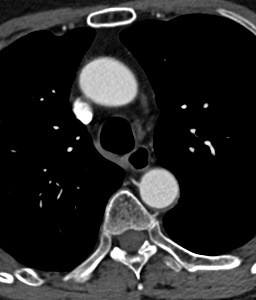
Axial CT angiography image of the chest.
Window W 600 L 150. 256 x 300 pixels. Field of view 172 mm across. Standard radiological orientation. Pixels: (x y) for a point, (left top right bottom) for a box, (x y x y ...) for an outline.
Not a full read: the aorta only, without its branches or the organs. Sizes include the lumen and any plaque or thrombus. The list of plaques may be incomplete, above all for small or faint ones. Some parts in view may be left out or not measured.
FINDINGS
Ascending aorta outline (100 57 108 57 117 60 133 74 137 90 135 96 129 102 121 105 109 106 94 102 84 95 80 88 80 73 89 62): single lumen, without aneurysm or stenosis, short axis about 32 mm (oblique cut). Lumen: about 320 HU.
Descending thoracic aorta outline (151 169 164 169 168 171 176 181 178 196 175 202 167 209 154 209 148 205 140 195 139 182 142 176): single lumen, without aneurysm or stenosis, measuring 29 by 26 mm. Lumen: near 300 HU.
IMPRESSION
No aneurysm, dissection or stenosis here.